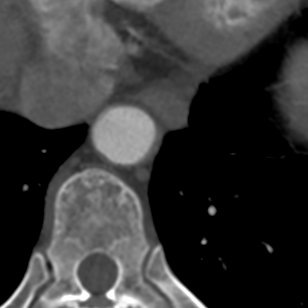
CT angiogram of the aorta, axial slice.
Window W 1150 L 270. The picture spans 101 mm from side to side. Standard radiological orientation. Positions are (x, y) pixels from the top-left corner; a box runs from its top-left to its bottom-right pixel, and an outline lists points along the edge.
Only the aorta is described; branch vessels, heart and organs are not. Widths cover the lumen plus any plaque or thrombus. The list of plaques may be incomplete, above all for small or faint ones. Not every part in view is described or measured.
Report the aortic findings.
Aorta outline (119, 105) (142, 107) (158, 126) (154, 147) (132, 163) (113, 161) (94, 141) (98, 122): single lumen, without aneurysm or stenosis, about 20 mm across.